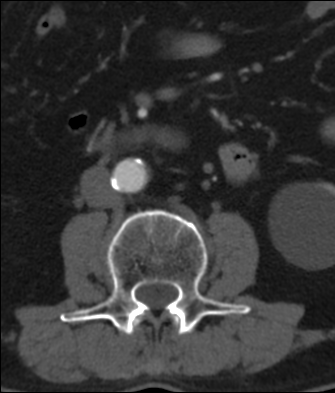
Axial CT angiography image of the abdomen.
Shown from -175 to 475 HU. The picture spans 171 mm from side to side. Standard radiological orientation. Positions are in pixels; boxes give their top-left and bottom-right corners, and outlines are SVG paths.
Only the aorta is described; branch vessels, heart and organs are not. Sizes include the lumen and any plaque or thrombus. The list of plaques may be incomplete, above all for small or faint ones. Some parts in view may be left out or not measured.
FINDINGS
Abdominal aorta x1=110 y1=157 x2=148 y2=192: single lumen, without aneurysm or stenosis, measuring 21 by 18 mm. Contrast-filled lumen: outline M126 160H130L144 170V181L138 189L123 191L114 177L115 168Z, about 260 HU. Calcified plaque: (x=114, y=185), along the right posterior wall; (x=138, y=161), on the left anterior side.
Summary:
No aneurysm, dissection or stenosis here. Calcified plaque.